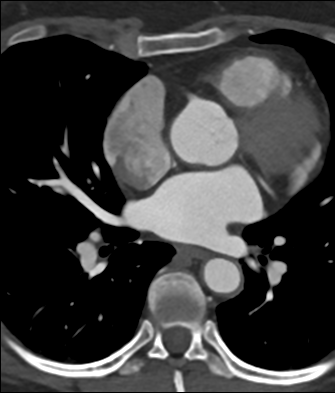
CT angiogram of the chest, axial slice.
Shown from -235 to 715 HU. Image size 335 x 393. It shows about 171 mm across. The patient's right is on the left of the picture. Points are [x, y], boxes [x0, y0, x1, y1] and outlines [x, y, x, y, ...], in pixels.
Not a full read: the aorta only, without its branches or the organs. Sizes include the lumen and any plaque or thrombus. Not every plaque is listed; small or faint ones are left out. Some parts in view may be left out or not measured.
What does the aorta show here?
Proximal ascending aorta [170, 98, 235, 165]: not aneurysmal, dissected or narrowed, about 34 mm across.
Descending aorta [204, 258, 239, 291]: unremarkable, 20 x 16 mm.